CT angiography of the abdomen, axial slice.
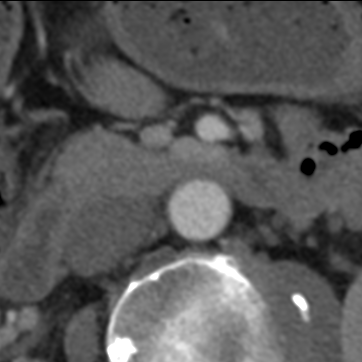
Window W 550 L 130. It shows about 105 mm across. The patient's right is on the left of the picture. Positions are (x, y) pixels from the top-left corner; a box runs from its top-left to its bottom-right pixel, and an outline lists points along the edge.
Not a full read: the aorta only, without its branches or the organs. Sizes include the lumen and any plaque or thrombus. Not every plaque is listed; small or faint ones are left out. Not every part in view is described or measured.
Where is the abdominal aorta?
(171, 182)-(228, 236).
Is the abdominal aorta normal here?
No aneurysm, dissection or stenosis.
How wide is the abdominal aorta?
17 x 16 mm.
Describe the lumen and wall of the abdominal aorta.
Lumen: about 210 HU.